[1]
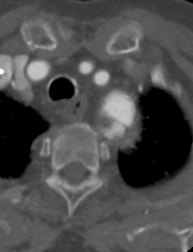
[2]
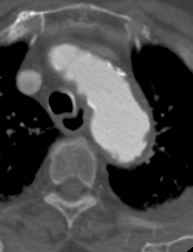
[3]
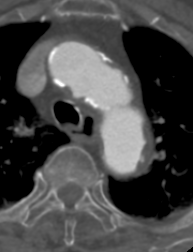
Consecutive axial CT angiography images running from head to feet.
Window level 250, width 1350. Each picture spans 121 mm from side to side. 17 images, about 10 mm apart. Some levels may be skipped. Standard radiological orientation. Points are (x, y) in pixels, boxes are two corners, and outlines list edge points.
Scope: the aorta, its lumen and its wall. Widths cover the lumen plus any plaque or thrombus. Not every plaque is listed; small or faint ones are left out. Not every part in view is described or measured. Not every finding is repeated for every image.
Image 1. Aortic arch outline (114, 91) (129, 94) (133, 98) (134, 114) (137, 118) (134, 134) (121, 145) (113, 144) (99, 128) (99, 123) (104, 117) (102, 105) (105, 98): no dissection or stenosis seen; the true width is hard to judge on this cut, only partly in this plane. Lumen: (115, 109). Non-calcified wall material: (124, 139), on the posterior side.
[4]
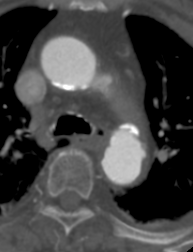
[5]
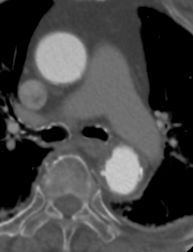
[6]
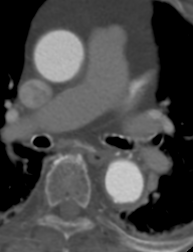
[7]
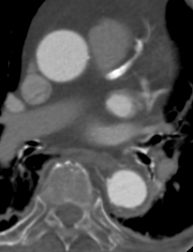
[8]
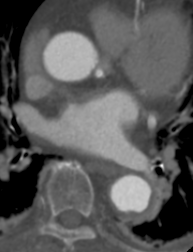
Image 7. Ascending aorta outline (57, 30) (70, 30) (77, 33) (85, 41) (89, 54) (87, 64) (82, 72) (67, 81) (55, 81) (46, 76) (39, 69) (37, 62) (31, 55) (31, 51) (49, 33): single lumen, without aneurysm or stenosis, diameter about 33 mm. Descending thoracic aorta outline (119, 169) (136, 172) (143, 179) (149, 191) (149, 202) (147, 206) (137, 214) (125, 214) (108, 200) (105, 181): no aneurysm, dissection or stenosis, about 28 mm across. Lumen: (126, 192). Non-calcified wall material: (139, 209), along the left posterior wall.
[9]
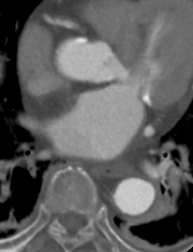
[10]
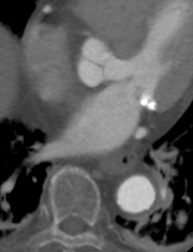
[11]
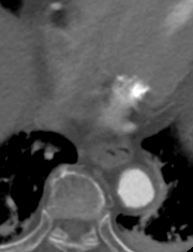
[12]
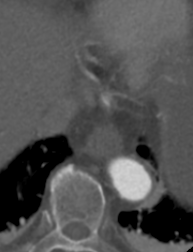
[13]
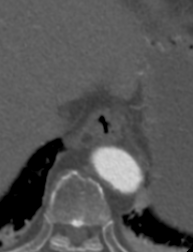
Image 9. Proximal ascending aorta outline (78, 37) (84, 37) (89, 42) (105, 42) (116, 56) (117, 61) (127, 71) (127, 76) (125, 78) (116, 77) (110, 81) (99, 82) (95, 78) (89, 81) (82, 81) (63, 75) (58, 70) (55, 57) (64, 47) (64, 42) (67, 39): no aneurysm, dissection or stenosis, short axis about 27 mm (oblique cut). Descending thoracic aorta outline (128, 178) (139, 178) (148, 181) (153, 188) (152, 202) (142, 213) (128, 214) (123, 212) (113, 199) (113, 194) (118, 184): not aneurysmal, dissected or narrowed, about 24 mm across.
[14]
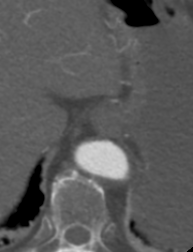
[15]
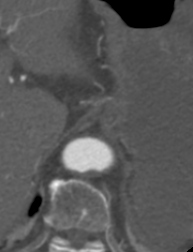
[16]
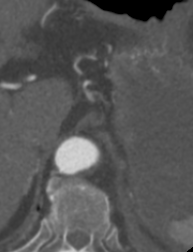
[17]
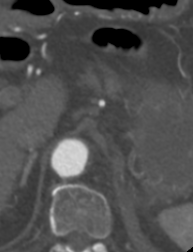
Image 14. Descending thoracic aorta outline (100, 138) (105, 138) (117, 145) (126, 155) (128, 176) (115, 189) (102, 188) (92, 178) (90, 173) (82, 168) (75, 160) (76, 148) (81, 143) (93, 142): not aneurysmal, dissected or narrowed, short axis about 26 mm (oblique cut). Lumen: (104, 160). Non-calcified wall material: (107, 183), along the posterior wall.
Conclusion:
Mild dilatation of the aortic arch, seen on image 2. No dissection or stenosis on these images. Calcified plaque and non-calcified plaque or thrombus.